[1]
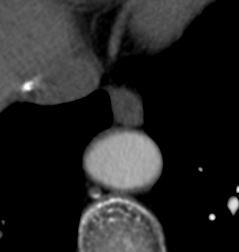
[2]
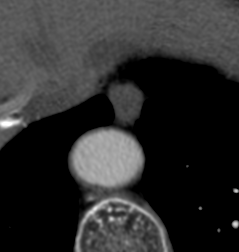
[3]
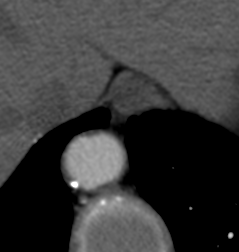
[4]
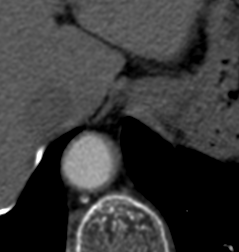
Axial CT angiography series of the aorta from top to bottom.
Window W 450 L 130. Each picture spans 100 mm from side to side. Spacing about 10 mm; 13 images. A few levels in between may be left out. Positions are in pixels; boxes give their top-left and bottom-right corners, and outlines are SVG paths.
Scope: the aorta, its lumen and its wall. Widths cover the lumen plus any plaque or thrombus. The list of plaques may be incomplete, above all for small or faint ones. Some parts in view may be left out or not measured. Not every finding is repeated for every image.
Image 3. Descending thoracic aorta x1=62 y1=127 x2=130 y2=195: no aneurysm, dissection or stenosis, diameter about 29 mm. Contrast-filled lumen: (x=94, y=160). Non-calcified plaque or thrombus: (x=110, y=185), along the left posterior wall. Calcified plaque: (x=74, y=184), along the right posterior wall.
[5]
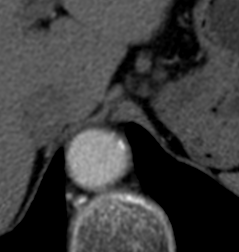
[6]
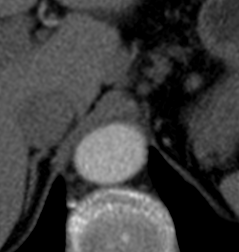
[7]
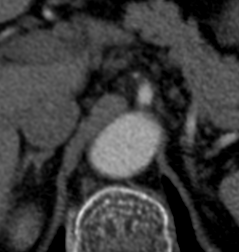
Image 6. Aorta x1=76 y1=125 x2=143 y2=182: no aneurysm, dissection or stenosis, short axis about 24 mm (oblique cut).
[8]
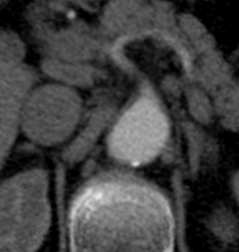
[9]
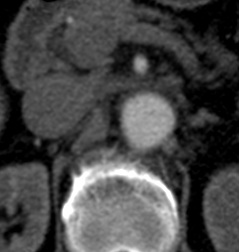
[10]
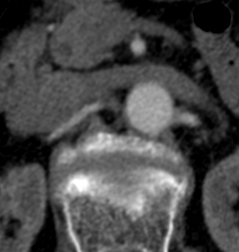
Image 10. Aorta x1=128 y1=84 x2=172 y2=134: single lumen, without aneurysm or stenosis, diameter about 20 mm.
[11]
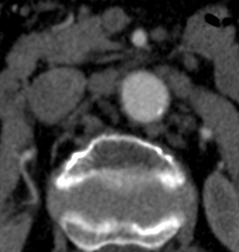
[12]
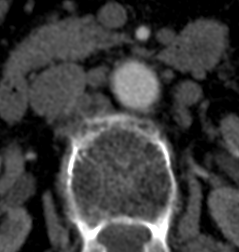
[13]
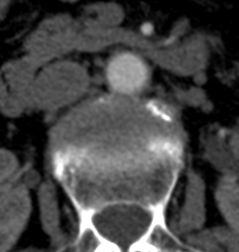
Image 12. Abdominal aorta x1=115 y1=63 x2=155 y2=107: not aneurysmal, dissected or narrowed, measuring 20 by 17 mm.
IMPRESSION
No aneurysm, dissection or stenosis on these images. Atherosclerosis, with calcified plaque and non-calcified plaque or thrombus.